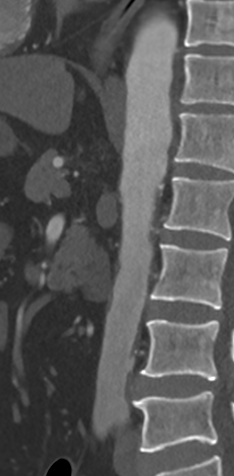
Sagittal CT angiography reformat of the abdominal aorta.
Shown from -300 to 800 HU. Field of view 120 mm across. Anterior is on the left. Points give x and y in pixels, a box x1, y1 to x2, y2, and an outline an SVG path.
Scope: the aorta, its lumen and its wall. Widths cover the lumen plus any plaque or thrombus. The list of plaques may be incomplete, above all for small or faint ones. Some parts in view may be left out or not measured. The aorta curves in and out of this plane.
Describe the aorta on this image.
Aorta from the descending thoracic part to the abdominal part outline M158 15L176 28L172 59L178 63L171 73L175 81L171 140L162 193L150 222L152 257L139 331L130 353L135 358L124 387L128 417L120 424L95 425L104 331L121 267L123 205L119 187L125 73L140 28Z: single lumen, without dissection or stenosis; this cut does not show the true width, up to about 24 mm wide on this picture. Non-calcified plaque or thrombus: (x=172, y=92), about 40 HU.